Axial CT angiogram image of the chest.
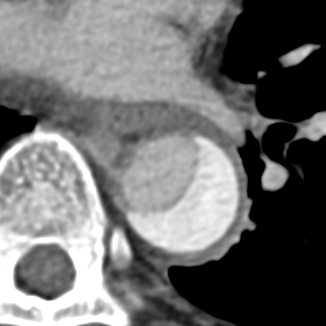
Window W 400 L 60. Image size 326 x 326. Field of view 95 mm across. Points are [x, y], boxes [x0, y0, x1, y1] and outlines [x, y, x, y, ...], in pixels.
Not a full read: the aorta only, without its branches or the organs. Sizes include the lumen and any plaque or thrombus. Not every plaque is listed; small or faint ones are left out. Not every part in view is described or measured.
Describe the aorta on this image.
Descending aorta: [124, 136, 238, 253]
- finding: dissection
- size: measuring 35 by 34 mm
- true lumen: outline [166, 136, 194, 141, 192, 188, 182, 186, 171, 201, 173, 206, 166, 211, 133, 211, 124, 193, 124, 174, 136, 159, 142, 158, 138, 150, 145, 143], on the right anterior side
- false lumen: [202, 215], on the left posterior side, near 220 HU